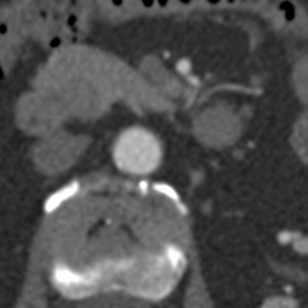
Axial CT angiogram image of the abdomen.
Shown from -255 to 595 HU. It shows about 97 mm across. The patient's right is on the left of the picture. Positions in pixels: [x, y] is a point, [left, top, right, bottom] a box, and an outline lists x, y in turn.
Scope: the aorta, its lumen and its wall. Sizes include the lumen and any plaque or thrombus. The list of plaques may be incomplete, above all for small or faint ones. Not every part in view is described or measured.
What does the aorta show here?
Abdominal aorta: outline [130, 128, 142, 128, 159, 145, 157, 166, 144, 174, 123, 170, 114, 159, 120, 135]
- finding: no aneurysm, dissection or stenosis
- size: 15 x 14 mm